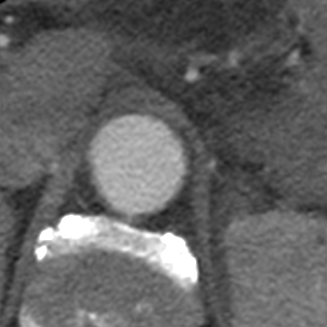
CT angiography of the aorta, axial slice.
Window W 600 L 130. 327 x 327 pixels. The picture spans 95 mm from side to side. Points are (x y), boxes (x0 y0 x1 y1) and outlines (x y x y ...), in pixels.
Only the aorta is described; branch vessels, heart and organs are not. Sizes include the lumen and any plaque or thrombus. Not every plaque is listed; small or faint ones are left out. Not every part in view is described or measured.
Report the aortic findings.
Aorta: (90 115 184 213)
- finding: single lumen, without aneurysm or stenosis
- size: about 28 mm across
- lumen: about 230 HU